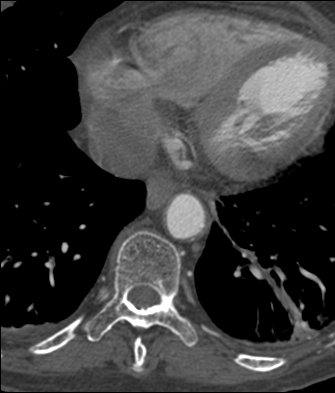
CT angiography of the chest, axial slice.
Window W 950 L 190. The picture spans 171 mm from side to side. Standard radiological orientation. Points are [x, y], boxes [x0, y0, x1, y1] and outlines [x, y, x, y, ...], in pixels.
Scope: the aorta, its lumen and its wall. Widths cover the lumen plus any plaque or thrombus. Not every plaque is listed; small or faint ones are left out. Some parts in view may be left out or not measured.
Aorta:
Descending aorta [166, 194, 206, 237]: not aneurysmal, dissected or narrowed, about 22 mm across. Contrast-filled lumen: near 390 HU.
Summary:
No aneurysm, dissection or stenosis here.